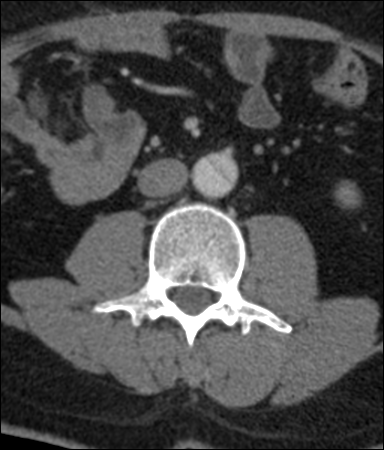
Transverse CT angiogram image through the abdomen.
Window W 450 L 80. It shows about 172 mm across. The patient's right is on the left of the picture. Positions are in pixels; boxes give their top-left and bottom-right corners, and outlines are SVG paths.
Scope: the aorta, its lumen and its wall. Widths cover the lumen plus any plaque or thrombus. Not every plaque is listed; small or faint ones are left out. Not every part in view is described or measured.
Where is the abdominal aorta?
Outline M211 155H226L234 165L233 182L218 195L206 194L195 183L197 163Z.
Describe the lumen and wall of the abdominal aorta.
True lumen: (x=227, y=167), on the left anterior side. False lumen: (x=208, y=181), on the right posterior side, about 160 HU.
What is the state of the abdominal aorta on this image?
Dissected, with a true and a false lumen.
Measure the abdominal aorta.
Measuring 19 by 18 mm.